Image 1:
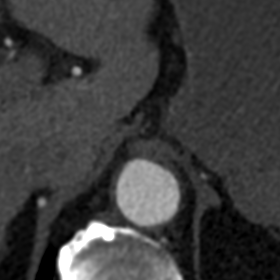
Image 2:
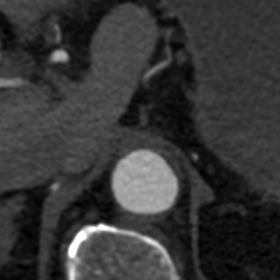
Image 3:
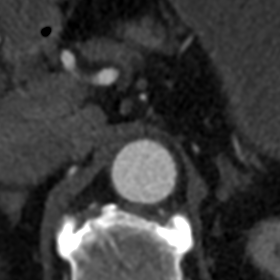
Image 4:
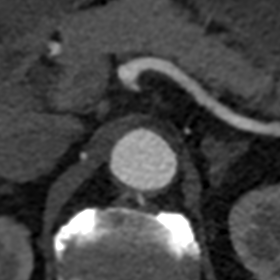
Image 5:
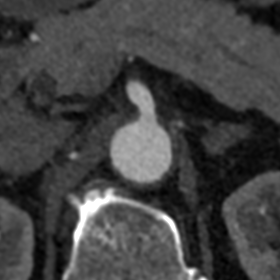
Axial CT angiography series of the aorta from top to bottom.
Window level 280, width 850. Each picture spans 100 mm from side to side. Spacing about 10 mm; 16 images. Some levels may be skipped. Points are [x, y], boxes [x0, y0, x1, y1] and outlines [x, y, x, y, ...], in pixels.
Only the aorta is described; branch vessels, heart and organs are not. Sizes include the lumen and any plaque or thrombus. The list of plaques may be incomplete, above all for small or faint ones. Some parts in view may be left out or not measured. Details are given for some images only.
Image 3. Aorta [111, 140, 176, 203]: not aneurysmal, dissected or narrowed, diameter about 23 mm.
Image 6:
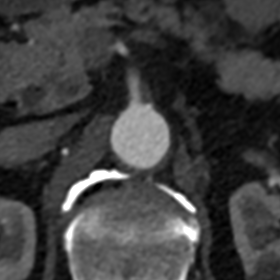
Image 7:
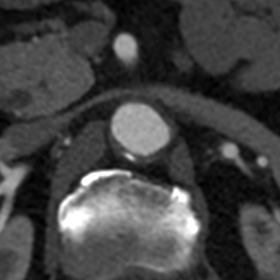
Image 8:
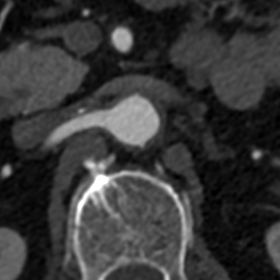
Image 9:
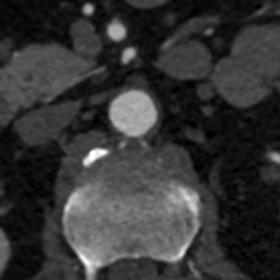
Image 6. Abdominal aorta [111, 97, 168, 169]: not aneurysmal, dissected or narrowed, 25 x 20 mm.
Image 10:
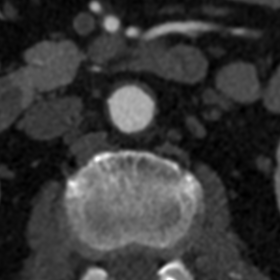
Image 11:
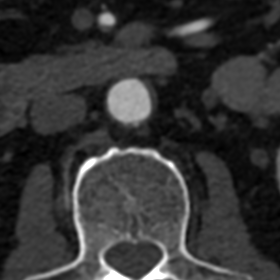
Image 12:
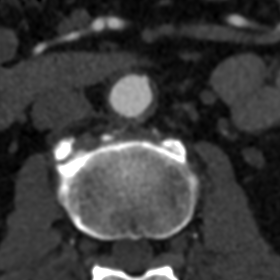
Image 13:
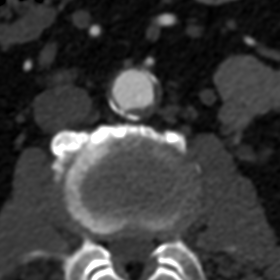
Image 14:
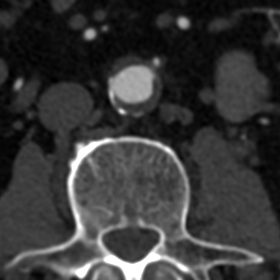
Image 11. Abdominal aorta [107, 78, 157, 124]: no aneurysm, dissection or stenosis, diameter about 18 mm. Non-calcified plaque or thrombus: [153, 96], on the left side.
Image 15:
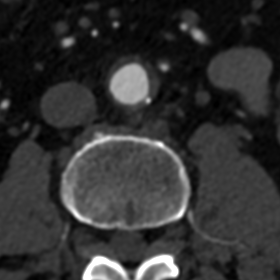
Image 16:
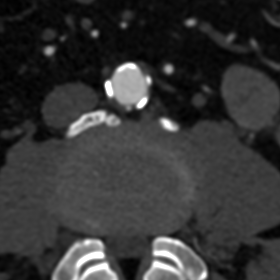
Image 16. Abdominal aorta [107, 61, 153, 107]: no aneurysm, dissection or stenosis, measuring 17 by 16 mm. Contrast-filled lumen: [132, 86]. Wall calcification: [108, 86], along the right wall; [142, 103], along the left posterior wall; [148, 80], on the left side.
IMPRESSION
No aneurysm, dissection or stenosis on these images. Atherosclerosis, with calcified and non-calcified wall material.